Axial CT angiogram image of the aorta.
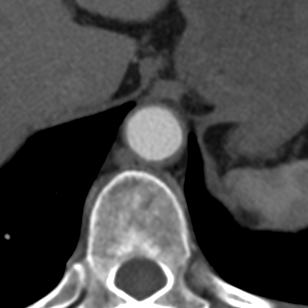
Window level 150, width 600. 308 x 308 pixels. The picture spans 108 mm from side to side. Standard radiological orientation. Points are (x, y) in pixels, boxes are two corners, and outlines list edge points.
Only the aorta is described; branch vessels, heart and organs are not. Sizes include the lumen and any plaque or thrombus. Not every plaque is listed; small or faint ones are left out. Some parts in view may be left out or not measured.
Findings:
Aorta (129, 110)-(179, 159): not aneurysmal, dissected or narrowed, about 18 mm across.
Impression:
No aneurysm, dissection or stenosis here.